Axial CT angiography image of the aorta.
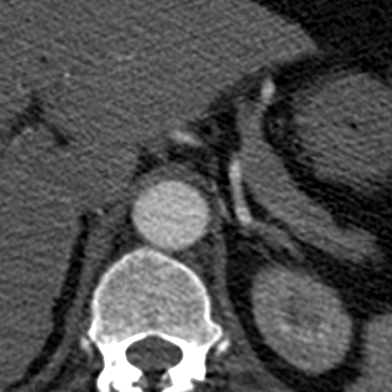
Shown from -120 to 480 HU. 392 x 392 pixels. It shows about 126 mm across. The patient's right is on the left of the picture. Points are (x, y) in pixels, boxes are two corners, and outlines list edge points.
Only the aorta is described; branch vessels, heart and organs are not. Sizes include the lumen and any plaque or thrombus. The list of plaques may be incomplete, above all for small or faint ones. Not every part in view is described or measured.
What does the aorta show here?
Aorta: (135, 181)-(207, 247)
- finding: no aneurysm, dissection or stenosis
- size: measuring 24 by 22 mm